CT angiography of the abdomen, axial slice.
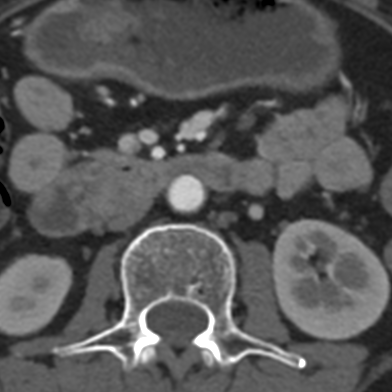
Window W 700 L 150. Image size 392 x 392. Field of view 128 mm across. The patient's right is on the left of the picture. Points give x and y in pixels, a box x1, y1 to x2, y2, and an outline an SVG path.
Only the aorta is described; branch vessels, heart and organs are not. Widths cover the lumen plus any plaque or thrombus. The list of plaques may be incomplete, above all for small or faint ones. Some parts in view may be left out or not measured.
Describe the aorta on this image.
Abdominal aorta x1=169 y1=175 x2=203 y2=211: unremarkable, measuring 12 by 11 mm. Contrast-filled lumen: about 350 HU.